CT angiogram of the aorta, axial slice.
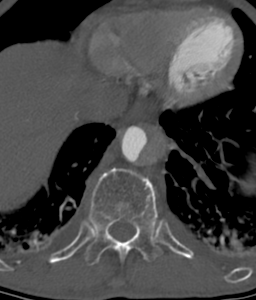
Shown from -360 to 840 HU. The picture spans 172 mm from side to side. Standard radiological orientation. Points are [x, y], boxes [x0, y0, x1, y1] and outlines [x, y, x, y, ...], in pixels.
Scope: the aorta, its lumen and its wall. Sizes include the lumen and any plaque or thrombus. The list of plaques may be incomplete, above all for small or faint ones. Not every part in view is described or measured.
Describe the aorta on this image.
Aorta: [122, 125, 164, 161]
- finding: dissected segment
- size: measuring 30 by 25 mm
- true lumen: outline [132, 126, 140, 128, 145, 133, 146, 137, 146, 142, 135, 160, 129, 160, 122, 151, 122, 139, 125, 132], along the right wall, about 520 HU
- non-calcified wall material: [154, 147], along the left wall, about 120 HU